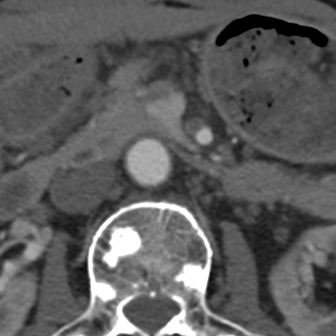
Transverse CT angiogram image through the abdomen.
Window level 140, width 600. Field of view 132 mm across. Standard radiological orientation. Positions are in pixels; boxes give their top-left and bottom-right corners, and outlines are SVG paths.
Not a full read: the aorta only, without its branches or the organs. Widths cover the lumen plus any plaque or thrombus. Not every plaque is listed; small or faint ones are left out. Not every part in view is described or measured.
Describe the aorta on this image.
[{"segment": "abdominal aorta", "location": "x1=130 y1=140 x2=168 y2=183", "finding": "not aneurysmal, dissected or narrowed", "size": "diameter about 16 mm", "lumen": "about 240 HU"}]